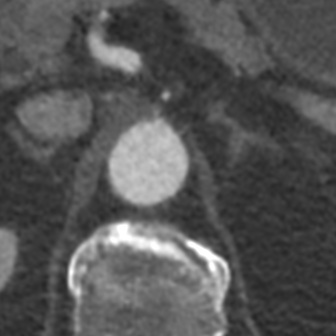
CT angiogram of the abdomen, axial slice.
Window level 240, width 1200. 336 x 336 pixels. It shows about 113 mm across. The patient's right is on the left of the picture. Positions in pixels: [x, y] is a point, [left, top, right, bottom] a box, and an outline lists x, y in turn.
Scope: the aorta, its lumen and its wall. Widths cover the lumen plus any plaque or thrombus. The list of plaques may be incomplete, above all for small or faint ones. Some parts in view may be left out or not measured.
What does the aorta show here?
[{"segment": "abdominal aorta", "location": "[109, 120, 186, 204]", "finding": "mild dilatation", "size": "measuring 29 by 26 mm"}]